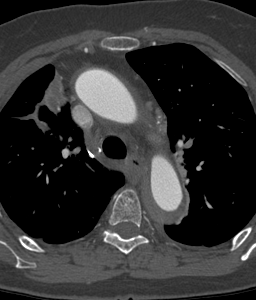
Axial CT angiogram image of the chest.
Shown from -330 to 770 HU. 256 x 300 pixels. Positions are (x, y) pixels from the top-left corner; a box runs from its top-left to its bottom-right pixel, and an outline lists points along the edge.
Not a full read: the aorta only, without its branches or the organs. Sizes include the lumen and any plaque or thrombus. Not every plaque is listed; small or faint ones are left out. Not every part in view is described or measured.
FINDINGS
Ascending aorta (72, 66)-(135, 122): not aneurysmal, dissected or narrowed. Non-calcified wall material: outline (84, 66) (101, 66) (105, 68) (105, 70) (94, 68) (84, 71) (76, 79) (74, 87) (75, 91) (73, 91) (72, 78) (74, 74).
Descending thoracic aorta (143, 153)-(183, 221): non-enhancing thickening of the wall. Lumen: outline (156, 157) (164, 159) (171, 166) (180, 187) (181, 198) (177, 206) (173, 209) (167, 210) (162, 208) (153, 196) (151, 172) (152, 162), taking 55% of the vessel's area. Wall thickening: (154, 210), near 80 HU.
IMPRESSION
Non-enhancing wall thickening of the descending thoracic aorta. Non-calcified plaque or thrombus.